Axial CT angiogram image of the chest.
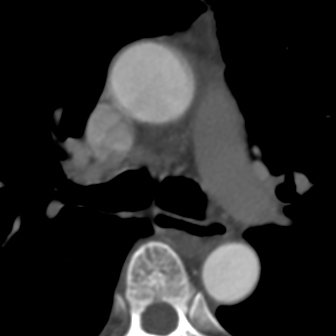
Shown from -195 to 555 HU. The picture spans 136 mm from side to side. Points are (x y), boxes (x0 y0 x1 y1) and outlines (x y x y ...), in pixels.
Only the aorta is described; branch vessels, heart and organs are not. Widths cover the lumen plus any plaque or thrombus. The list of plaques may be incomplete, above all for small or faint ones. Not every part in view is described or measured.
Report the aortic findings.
[{"segment": "ascending aorta", "location": "outline (137 45 161 46 185 69 185 74 191 81 191 97 185 109 175 117 168 120 141 120 118 102 111 87 114 65 129 48)", "finding": "not aneurysmal, dissected or narrowed", "size": "34 x 29 mm"},
{"segment": "descending thoracic aorta", "location": "outline (228 243 240 243 251 250 256 257 257 276 246 294 234 300 217 300 205 287 204 265 219 247)", "finding": "no aneurysm, dissection or stenosis", "size": "24 x 21 mm"}]